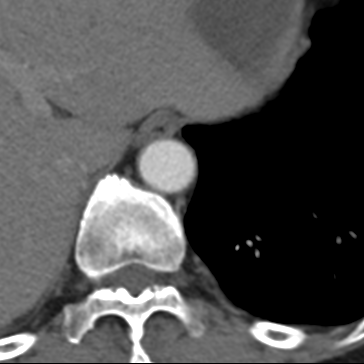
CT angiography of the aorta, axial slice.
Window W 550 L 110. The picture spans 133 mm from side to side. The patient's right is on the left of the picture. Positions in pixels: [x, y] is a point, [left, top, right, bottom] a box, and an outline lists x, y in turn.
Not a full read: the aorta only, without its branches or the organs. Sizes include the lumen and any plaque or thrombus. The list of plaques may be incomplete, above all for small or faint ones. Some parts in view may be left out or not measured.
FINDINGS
Aorta outline [155, 141, 174, 141, 190, 154, 192, 174, 179, 189, 157, 189, 142, 176, 140, 158]: single lumen, without aneurysm or stenosis, 20 x 18 mm. Contrast-filled lumen: near 250 HU.
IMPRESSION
No aneurysm, dissection or stenosis here.